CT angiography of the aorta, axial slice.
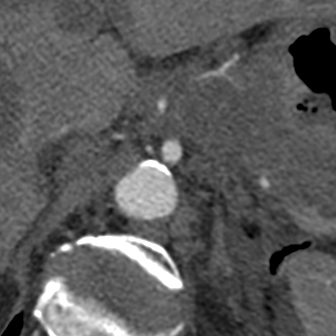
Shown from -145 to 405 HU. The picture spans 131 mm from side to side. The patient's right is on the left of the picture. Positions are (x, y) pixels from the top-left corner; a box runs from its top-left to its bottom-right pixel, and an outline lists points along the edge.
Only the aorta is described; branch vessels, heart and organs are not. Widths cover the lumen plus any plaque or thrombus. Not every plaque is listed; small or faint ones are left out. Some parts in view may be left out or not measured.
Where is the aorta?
(117, 161)-(175, 217).
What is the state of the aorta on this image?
No aneurysm, dissection or stenosis.
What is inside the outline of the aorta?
Contrast-filled lumen: near 240 HU. Calcified plaque: (152, 163), along the anterior wall.
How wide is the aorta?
About 22 mm across.